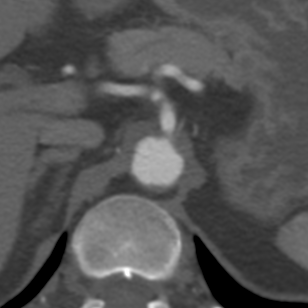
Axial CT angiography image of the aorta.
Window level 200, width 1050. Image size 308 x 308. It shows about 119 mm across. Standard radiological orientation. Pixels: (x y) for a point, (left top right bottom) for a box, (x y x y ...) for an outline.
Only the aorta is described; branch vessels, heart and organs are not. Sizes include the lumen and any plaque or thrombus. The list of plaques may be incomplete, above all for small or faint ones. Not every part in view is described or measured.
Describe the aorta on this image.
Aorta (132 138 183 192): single lumen, without aneurysm or stenosis, diameter about 21 mm. Non-calcified wall material: outline (142 184 167 186 168 189 149 192 141 187), on the posterior side, about 70 HU.